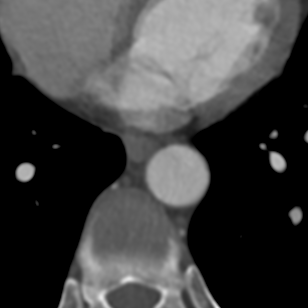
Axial CT angiography image of the chest.
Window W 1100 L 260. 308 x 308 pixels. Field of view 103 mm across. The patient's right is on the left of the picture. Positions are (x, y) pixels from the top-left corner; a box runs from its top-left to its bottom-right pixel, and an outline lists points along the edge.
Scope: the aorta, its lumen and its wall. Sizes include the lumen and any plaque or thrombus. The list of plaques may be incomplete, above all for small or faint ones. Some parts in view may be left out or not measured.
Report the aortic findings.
Descending thoracic aorta (146, 145)-(207, 206): not aneurysmal, dissected or narrowed, measuring 21 by 20 mm. Contrast-filled lumen: about 390 HU.